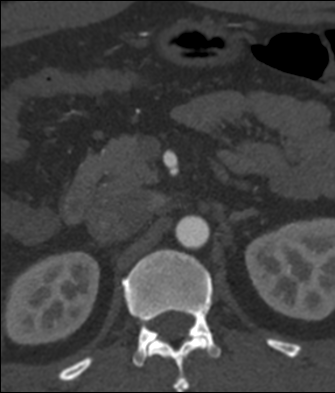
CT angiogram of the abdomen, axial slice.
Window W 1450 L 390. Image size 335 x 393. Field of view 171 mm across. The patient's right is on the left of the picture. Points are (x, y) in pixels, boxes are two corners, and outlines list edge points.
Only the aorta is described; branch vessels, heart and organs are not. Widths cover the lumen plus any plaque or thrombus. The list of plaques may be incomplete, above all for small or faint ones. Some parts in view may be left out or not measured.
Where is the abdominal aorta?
(176, 216)-(209, 248).
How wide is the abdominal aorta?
Diameter about 17 mm.
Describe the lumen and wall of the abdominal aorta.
Patent lumen: near 570 HU.
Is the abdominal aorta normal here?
Unremarkable.